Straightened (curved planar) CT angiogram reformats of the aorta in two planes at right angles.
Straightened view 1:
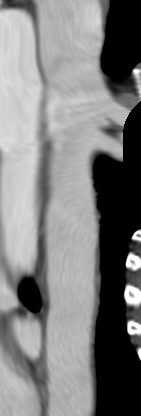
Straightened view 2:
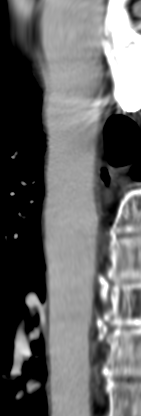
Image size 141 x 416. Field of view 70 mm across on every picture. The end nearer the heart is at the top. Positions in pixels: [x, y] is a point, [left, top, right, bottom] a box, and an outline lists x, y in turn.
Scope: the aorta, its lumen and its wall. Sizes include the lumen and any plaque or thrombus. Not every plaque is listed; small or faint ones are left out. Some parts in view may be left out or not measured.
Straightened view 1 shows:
Aorta from the ascending part to the descending thoracic part [37, 0, 119, 415]: not aneurysmal, dissected or narrowed, up to about 31 mm wide on this picture. Non-calcified wall material: outline [91, 324, 94, 326, 92, 328, 94, 330, 92, 348, 95, 374, 95, 381, 92, 383, 89, 381, 88, 350]; outline [97, 290, 99, 291, 96, 298, 98, 302, 95, 320, 92, 321, 93, 296].
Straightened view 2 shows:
Aorta from the ascending part to the descending thoracic part [39, 0, 106, 415]: no aneurysm, dissection or stenosis, up to about 30 mm wide on this picture. Non-calcified wall material: [90, 389]; [91, 354].
IMPRESSION
No aneurysm, dissection or stenosis here. Atherosclerosis, with non-calcified plaque or thrombus.